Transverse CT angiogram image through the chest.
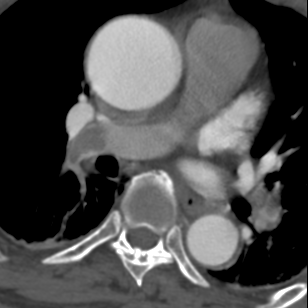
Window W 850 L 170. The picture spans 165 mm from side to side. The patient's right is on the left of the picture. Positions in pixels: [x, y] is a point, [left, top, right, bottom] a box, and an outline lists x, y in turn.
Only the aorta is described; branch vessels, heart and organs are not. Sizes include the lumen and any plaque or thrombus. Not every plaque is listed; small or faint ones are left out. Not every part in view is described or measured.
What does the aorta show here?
Ascending aorta: [87, 17, 179, 109]
- finding: aneurysmal dilatation
- size: measuring 50 by 49 mm
Descending thoracic aorta: [188, 215, 237, 264]
- finding: no aneurysm, dissection or stenosis
- size: measuring 27 by 26 mm